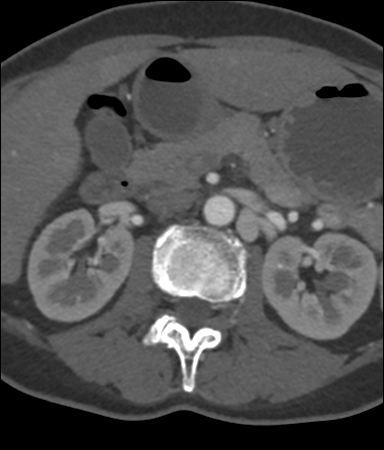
CT angiography of the abdomen, axial slice.
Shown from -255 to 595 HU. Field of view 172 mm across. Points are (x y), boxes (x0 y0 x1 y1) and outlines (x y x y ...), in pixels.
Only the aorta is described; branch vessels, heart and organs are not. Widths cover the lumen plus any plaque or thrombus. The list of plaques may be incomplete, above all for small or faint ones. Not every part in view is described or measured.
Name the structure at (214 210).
Contrast-filled lumen of the abdominal aorta.
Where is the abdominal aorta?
(206 197 233 222).
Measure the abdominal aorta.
13 x 12 mm.
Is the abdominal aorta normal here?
Single lumen, without aneurysm or stenosis.
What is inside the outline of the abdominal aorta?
Contrast-filled lumen: near 350 HU.